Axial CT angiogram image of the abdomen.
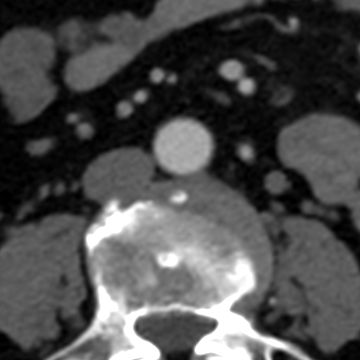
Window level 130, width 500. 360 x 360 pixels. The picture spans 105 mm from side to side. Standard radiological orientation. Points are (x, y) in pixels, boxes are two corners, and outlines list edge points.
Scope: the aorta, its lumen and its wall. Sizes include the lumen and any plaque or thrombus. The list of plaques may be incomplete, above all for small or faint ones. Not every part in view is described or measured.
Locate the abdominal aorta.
Outline (173, 120) (193, 120) (210, 135) (208, 160) (200, 170) (188, 175) (177, 175) (156, 158) (158, 132).
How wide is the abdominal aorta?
About 16 mm across.
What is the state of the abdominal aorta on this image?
Single lumen, without aneurysm or stenosis.
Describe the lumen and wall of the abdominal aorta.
Lumen: about 210 HU.